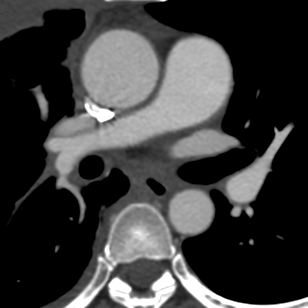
Axial CT angiography image of the chest.
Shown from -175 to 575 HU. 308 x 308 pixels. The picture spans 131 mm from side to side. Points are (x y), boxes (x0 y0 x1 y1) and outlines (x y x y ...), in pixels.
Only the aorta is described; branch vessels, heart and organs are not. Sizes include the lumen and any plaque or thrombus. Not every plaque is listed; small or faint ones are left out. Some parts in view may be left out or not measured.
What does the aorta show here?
Ascending aorta: outline (109 31 129 31 137 34 147 42 155 55 155 83 140 101 131 106 105 106 96 101 87 90 82 76 88 49 96 39)
- finding: single lumen, without aneurysm or stenosis
- size: 33 x 32 mm
Descending thoracic aorta: outline (183 191 200 191 211 204 210 220 194 233 183 233 171 221 170 204 173 198)
- finding: normal
- size: diameter about 18 mm
- lumen: near 310 HU